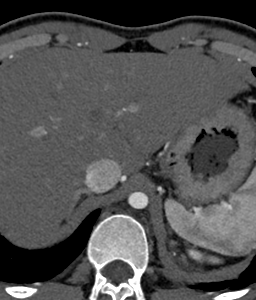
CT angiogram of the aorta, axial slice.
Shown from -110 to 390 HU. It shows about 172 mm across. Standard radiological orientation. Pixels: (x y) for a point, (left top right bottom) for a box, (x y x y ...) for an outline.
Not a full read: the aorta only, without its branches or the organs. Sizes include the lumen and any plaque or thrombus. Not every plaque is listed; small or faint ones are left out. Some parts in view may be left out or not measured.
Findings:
Aorta outline (134 193 142 193 146 197 146 204 144 206 135 207 129 202 130 196): no aneurysm, dissection or stenosis, measuring 12 by 10 mm.
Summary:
No aneurysm, dissection or stenosis here.